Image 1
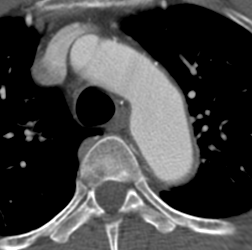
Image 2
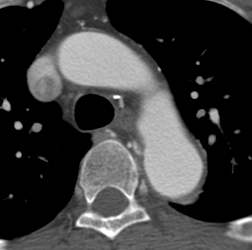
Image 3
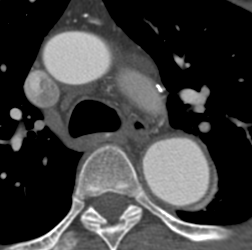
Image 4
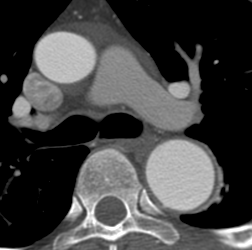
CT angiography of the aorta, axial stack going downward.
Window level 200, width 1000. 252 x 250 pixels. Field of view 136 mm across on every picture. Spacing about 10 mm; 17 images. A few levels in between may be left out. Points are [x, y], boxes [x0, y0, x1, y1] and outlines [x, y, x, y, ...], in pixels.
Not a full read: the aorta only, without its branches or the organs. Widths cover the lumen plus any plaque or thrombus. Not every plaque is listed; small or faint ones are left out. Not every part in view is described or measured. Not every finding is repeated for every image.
Image 3. Ascending aorta [43, 32, 109, 83]: not aneurysmal, dissected or narrowed, short axis about 28 mm (oblique cut). Descending thoracic aorta [143, 138, 208, 204]: aneurysmal, about 36 mm across.
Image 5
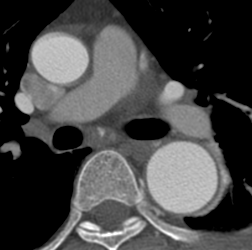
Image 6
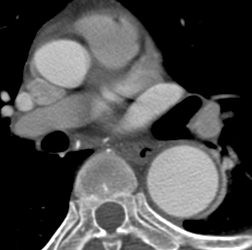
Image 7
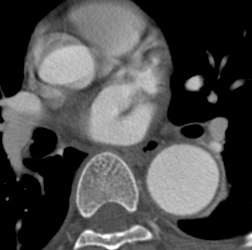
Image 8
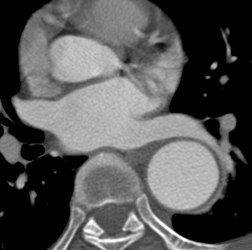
Image 8. Descending thoracic aorta [148, 142, 218, 209]: aneurysm, measuring 38 by 37 mm.
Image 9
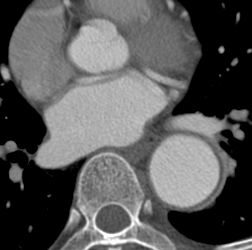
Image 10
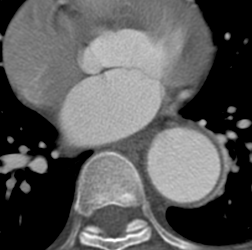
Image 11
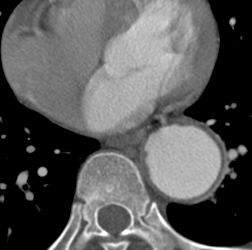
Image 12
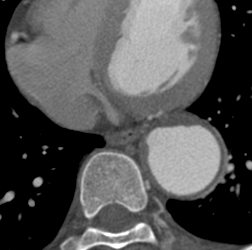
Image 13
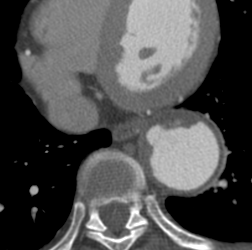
Image 13. Descending thoracic aorta [142, 115, 218, 188]: aneurysmal dilatation, 42 x 39 mm. Non-calcified wall material: [147, 150], on the right side; [172, 122], along the anterior wall.
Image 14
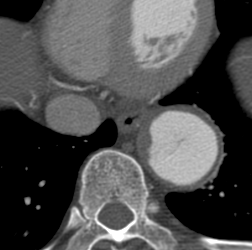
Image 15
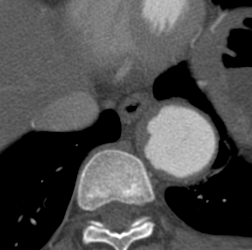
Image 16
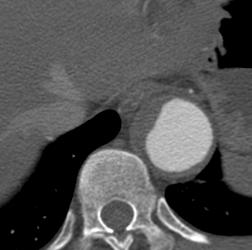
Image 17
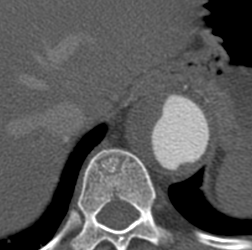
Image 17. Aorta [131, 94, 208, 168]: aneurysm, 43 x 40 mm. Contrast-filled lumen: [186, 139], on the left side. Non-calcified wall material: [145, 122], along the right wall.
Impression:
Aneurysm of the aortic arch and descending thoracic aorta, seen from images 2 to 17, widest on image 16 (short axis about 40 mm). Non-calcified plaque or thrombus.